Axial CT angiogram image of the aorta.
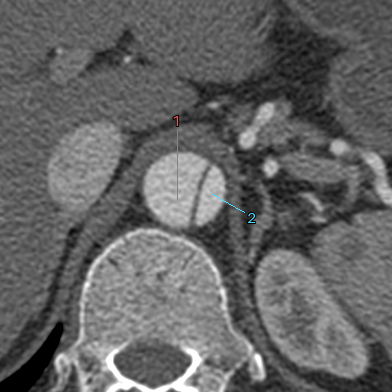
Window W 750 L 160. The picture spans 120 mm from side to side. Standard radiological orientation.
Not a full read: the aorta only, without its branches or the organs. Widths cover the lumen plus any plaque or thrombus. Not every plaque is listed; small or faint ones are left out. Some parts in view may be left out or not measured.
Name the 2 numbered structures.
1. False lumen of the aorta.
2. True lumen of the aorta.
Dissection of the aorta.